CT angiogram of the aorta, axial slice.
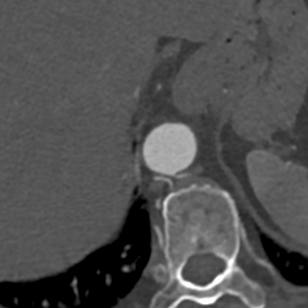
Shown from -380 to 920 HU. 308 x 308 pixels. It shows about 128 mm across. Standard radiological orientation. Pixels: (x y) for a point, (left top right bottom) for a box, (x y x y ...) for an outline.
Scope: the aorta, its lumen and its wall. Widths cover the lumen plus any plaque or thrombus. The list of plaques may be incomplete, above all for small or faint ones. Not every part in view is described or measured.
FINDINGS
Aorta (144 125 193 172): single lumen, without aneurysm or stenosis, about 21 mm across.
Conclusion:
No aneurysm, dissection or stenosis here.